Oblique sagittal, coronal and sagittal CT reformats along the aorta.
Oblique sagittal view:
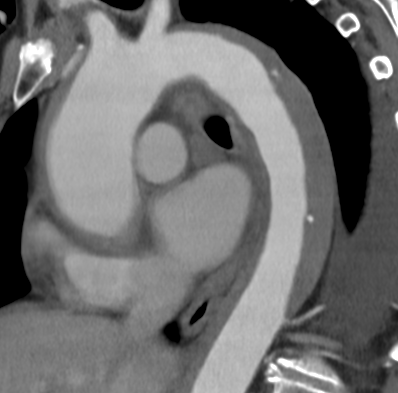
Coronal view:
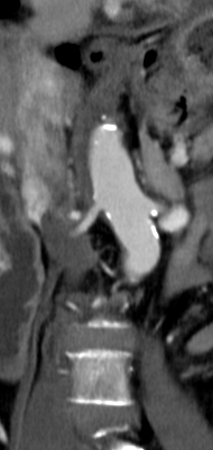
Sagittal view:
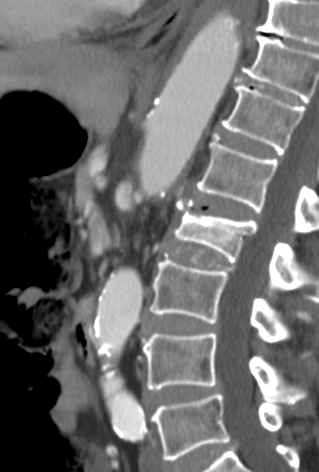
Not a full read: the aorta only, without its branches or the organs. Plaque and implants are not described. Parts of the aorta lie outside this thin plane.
IMPRESSION
Contrast-enhanced, arterial phase. Taken as a whole, the scan shows an untreated aortic dissection.